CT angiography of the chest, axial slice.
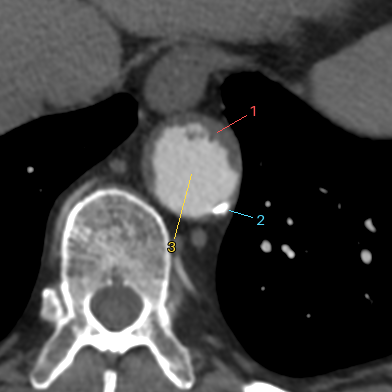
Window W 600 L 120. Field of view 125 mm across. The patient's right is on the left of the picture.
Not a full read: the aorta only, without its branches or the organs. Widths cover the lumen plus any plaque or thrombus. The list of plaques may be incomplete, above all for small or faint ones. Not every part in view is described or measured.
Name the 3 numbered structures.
1. Non-calcified plaque or thrombus in the descending aorta.
2. Calcified plaque in the descending aorta.
3. Lumen of the descending aorta.
Mild dilatation of the descending aorta. Atherosclerosis, with calcified and non-calcified wall material.